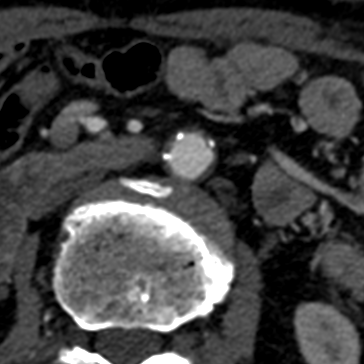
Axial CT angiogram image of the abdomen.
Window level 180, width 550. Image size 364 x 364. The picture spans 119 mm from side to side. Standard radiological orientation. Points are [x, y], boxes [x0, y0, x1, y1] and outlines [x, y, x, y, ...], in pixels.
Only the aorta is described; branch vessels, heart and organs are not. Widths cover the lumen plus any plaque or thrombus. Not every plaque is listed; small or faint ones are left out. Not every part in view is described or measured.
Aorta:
Abdominal aorta [167, 135, 212, 175]: single lumen, without aneurysm or stenosis, measuring 15 by 13 mm. Patent lumen: about 260 HU. Wall calcification: [167, 156], along the right wall; [180, 136], along the right anterior wall; [211, 144], along the left anterior wall.
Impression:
No aneurysm, dissection or stenosis here. Atherosclerosis, with aortic wall calcification.